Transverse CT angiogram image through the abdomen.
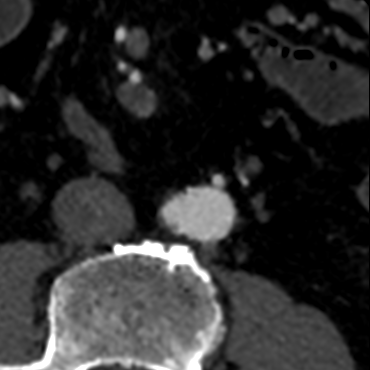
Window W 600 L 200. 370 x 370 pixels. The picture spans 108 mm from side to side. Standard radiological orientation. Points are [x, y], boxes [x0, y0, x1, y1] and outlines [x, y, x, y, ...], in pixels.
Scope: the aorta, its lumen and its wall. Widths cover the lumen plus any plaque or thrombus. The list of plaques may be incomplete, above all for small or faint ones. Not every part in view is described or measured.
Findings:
Abdominal aorta outline [190, 188, 214, 188, 229, 200, 231, 222, 222, 236, 196, 238, 170, 228, 166, 207]: no aneurysm, dissection or stenosis, short axis about 15 mm (oblique cut).
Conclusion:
No aneurysm, dissection or stenosis here.